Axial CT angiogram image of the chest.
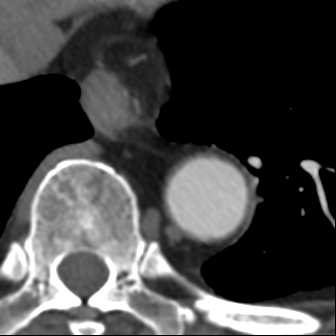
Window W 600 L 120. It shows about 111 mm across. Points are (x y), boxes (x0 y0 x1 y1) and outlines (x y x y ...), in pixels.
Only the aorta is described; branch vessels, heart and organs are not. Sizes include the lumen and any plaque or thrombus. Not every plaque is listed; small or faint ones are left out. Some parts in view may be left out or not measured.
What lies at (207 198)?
Contrast-filled lumen of the descending thoracic aorta.
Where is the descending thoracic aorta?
(168 160 252 242).
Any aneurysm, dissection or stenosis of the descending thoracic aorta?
Not aneurysmal, dissected or narrowed.
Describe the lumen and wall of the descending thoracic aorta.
Contrast-filled lumen: about 250 HU.
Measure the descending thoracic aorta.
About 28 mm across.